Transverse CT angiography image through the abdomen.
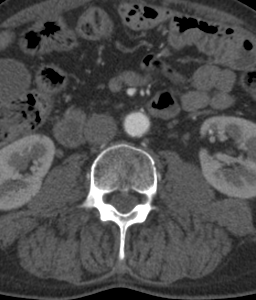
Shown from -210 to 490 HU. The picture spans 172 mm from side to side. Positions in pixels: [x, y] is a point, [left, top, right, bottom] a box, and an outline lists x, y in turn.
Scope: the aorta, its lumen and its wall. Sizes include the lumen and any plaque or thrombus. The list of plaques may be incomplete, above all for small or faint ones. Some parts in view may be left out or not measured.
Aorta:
Abdominal aorta [125, 113, 149, 136]: no aneurysm, dissection or stenosis, 17 x 16 mm. Contrast-filled lumen: near 290 HU.
Impression:
No aneurysm, dissection or stenosis here.